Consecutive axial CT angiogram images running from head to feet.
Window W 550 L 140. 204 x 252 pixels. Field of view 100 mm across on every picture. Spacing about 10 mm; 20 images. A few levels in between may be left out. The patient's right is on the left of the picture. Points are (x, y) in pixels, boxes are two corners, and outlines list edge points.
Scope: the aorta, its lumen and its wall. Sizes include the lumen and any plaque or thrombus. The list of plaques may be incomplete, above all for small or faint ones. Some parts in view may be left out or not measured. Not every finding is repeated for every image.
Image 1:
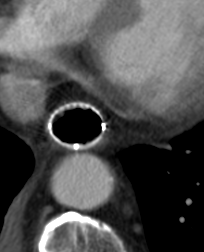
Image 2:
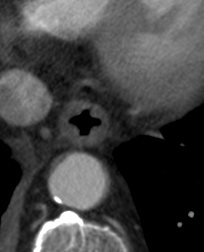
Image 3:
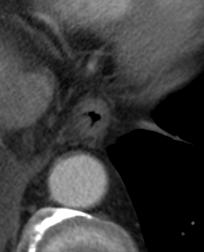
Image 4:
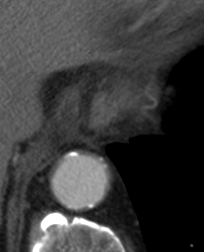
Image 2. Descending aorta outline (76, 153) (93, 157) (104, 174) (103, 193) (88, 208) (58, 203) (49, 189) (49, 178) (57, 166) (68, 156): not aneurysmal, dissected or narrowed, measuring 28 by 26 mm. Calcified plaque: (57, 199), along the right posterior wall.
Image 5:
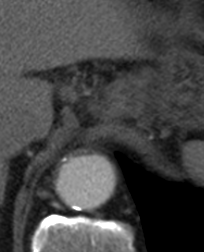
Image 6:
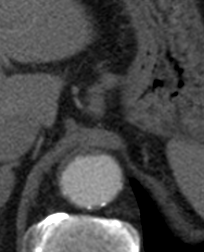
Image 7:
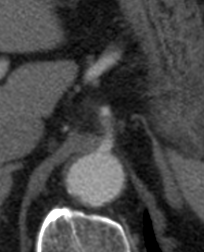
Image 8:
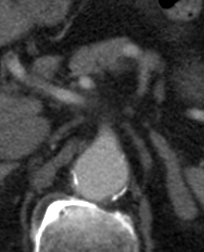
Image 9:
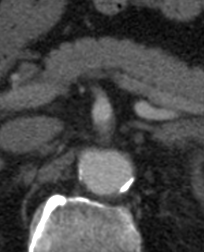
Image 7. Aorta outline (95, 151) (106, 151) (121, 166) (123, 174) (119, 192) (112, 199) (100, 204) (83, 201) (80, 196) (67, 190) (67, 175) (70, 168) (83, 156): not aneurysmal, dissected or narrowed, measuring 28 by 26 mm.
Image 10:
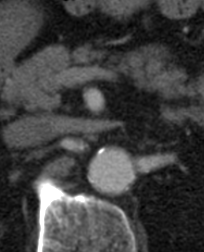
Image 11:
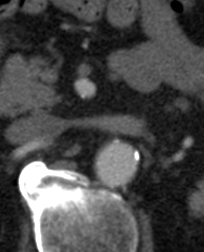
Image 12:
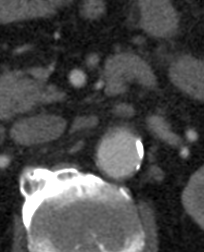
Image 10. Abdominal aorta outline (102, 146) (122, 151) (131, 164) (133, 178) (126, 188) (119, 192) (101, 190) (90, 181) (90, 164): no aneurysm, dissection or stenosis, measuring 23 by 21 mm. Calcified plaque: (101, 151), along the anterior wall.
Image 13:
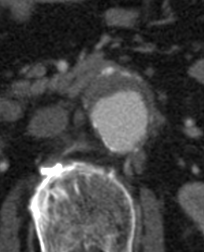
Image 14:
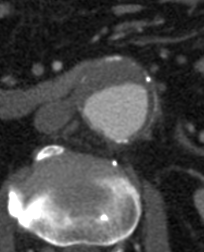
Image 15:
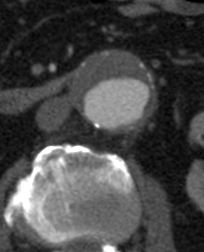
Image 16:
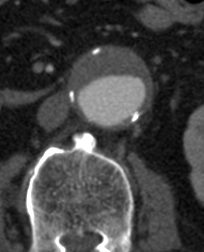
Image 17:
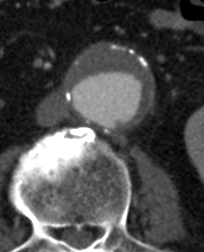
Image 16. Abdominal aorta outline (100, 46) (119, 46) (134, 52) (144, 62) (151, 77) (151, 96) (144, 111) (134, 121) (119, 128) (100, 128) (85, 121) (75, 111) (68, 96) (68, 77) (75, 62) (85, 52): aneurysmal dilatation, about 41 mm across. Lumen: (108, 100), on the posterior side. Non-calcified wall material: (78, 110), on the right posterior side; (113, 62), along the anterior wall. Calcified plaque: (71, 94), on the right side; (95, 51), along the anterior wall; (135, 117), along the left posterior wall.
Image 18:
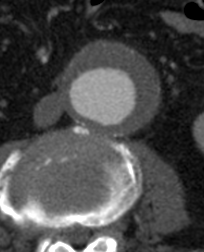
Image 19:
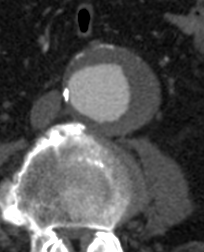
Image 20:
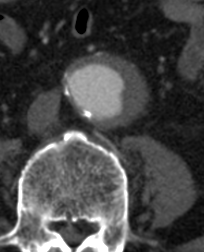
Image 19. Abdominal aorta outline (102, 41) (114, 43) (141, 61) (155, 76) (159, 88) (159, 100) (152, 117) (138, 129) (123, 135) (105, 136) (93, 132) (68, 108) (63, 98) (62, 81) (68, 65) (79, 51) (93, 47): aneurysmal, 49 x 42 mm. Lumen: (100, 92), on the right side. Non-calcified wall material: (143, 94). Calcified plaque: (65, 94), along the right wall.
Summary:
Aneurysm of the abdominal aorta, seen from images 13 to 20, widest on image 18 (short axis about 46 mm). Mild dilatation of the aorta, seen on image 8. Calcified and non-calcified wall material.